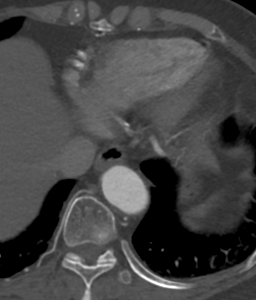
CT angiography of the aorta, axial slice.
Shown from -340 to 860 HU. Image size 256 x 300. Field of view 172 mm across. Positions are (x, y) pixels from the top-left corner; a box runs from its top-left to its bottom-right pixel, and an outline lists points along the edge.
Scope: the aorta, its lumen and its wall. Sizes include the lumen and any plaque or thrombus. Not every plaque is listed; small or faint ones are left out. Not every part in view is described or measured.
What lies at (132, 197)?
Contrast-filled lumen of the aorta.
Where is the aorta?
Outline (114, 166) (124, 166) (130, 169) (142, 181) (147, 192) (147, 201) (139, 211) (127, 213) (112, 204) (105, 197) (102, 190) (102, 176).
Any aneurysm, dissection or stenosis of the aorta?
Not aneurysmal, dissected or narrowed.
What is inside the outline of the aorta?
Contrast-filled lumen: about 450 HU.
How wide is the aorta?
About 26 mm wide, cut at a slant.